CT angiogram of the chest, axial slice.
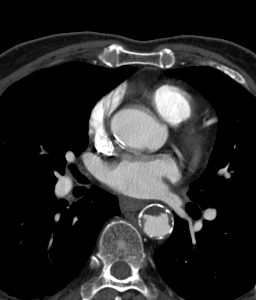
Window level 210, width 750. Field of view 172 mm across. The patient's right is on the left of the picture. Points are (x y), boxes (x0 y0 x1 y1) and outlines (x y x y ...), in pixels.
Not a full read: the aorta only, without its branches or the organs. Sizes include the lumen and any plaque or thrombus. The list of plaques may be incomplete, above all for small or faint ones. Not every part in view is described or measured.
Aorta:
Descending thoracic aorta (138 204 173 238): non-enhancing thickening of the wall, diameter about 23 mm. Lumen: outline (165 213 169 226 167 233 156 236 145 232 146 219 144 215 157 217), on the posterior side, 50% of the cross-section. Wall thickening: outline (153 207 163 209 165 212 157 216 144 214 146 210), on the anterior side, near 20 HU. Wall calcification: (140 215), on the right anterior side; (160 237), on the posterior side; (167 210), along the left anterior wall; (170 230), on the left posterior side.
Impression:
Non-enhancing wall thickening of the descending thoracic aorta. Aortic wall calcification.